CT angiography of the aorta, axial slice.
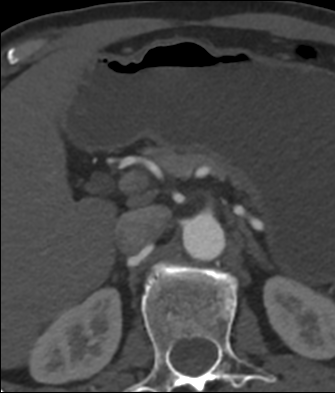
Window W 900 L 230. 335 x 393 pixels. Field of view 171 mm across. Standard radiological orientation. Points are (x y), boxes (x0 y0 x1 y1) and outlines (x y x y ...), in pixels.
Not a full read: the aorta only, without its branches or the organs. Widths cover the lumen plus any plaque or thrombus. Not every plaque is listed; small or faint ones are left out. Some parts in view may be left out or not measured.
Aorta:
Aorta (185 216 222 257): single lumen, without aneurysm or stenosis, 22 x 19 mm.
IMPRESSION
No aneurysm, dissection or stenosis here.